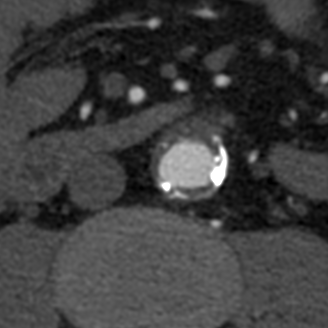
Transverse CT angiogram image through the abdomen.
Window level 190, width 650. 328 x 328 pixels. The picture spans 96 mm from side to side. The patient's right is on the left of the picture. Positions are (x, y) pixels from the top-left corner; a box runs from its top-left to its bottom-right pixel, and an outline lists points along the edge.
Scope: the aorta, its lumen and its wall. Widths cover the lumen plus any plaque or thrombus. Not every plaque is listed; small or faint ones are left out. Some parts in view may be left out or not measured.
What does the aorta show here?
Abdominal aorta: (149, 118)-(229, 197)
- finding: non-enhancing wall thickening beside a narrowed lumen
- size: 24 x 23 mm
- lumen: (187, 163), taking 40% of the vessel's area, near 300 HU
- wall thickening: outline (184, 118) (203, 120) (212, 127) (208, 144) (215, 145) (215, 151) (209, 151) (208, 144) (187, 140) (173, 144) (168, 135) (160, 139) (165, 152) (158, 172) (152, 172) (149, 153) (154, 139) (171, 122), along the right anterior wall, about 50 HU
- calcified plaque: (166, 186), on the right posterior side; (217, 176), on the left side